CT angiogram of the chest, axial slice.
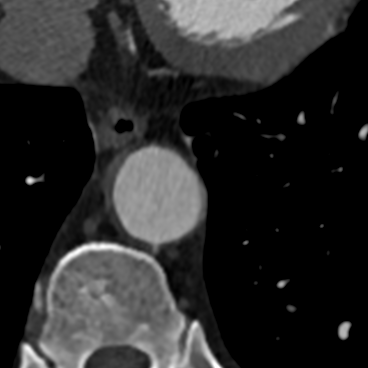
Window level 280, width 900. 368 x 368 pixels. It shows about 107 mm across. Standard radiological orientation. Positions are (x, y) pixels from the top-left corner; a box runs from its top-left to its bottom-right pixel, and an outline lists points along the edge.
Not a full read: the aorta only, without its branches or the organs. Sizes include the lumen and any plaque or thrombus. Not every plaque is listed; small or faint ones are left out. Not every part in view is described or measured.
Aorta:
Descending thoracic aorta (112, 147)-(205, 243): not aneurysmal, dissected or narrowed, about 28 mm across. Patent lumen: about 350 HU.
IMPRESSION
No aneurysm, dissection or stenosis here.